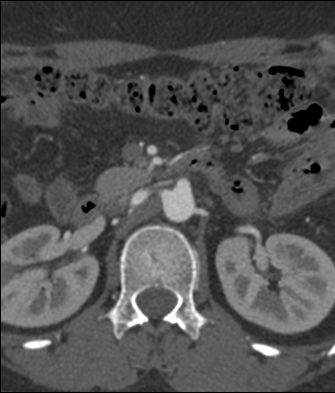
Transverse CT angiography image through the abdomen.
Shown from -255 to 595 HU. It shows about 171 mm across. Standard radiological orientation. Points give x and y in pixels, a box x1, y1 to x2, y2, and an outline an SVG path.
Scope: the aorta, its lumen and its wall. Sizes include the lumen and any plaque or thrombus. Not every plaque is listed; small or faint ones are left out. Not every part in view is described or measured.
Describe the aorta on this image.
Abdominal aorta outline M179 185L188 186L197 202L194 214L184 220L172 219L166 213L164 205V194Z: normal, 18 x 17 mm.